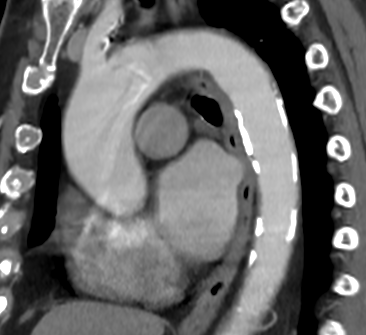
Oblique sagittal (candy-cane) CT angiogram reformat of the thoracic aorta.
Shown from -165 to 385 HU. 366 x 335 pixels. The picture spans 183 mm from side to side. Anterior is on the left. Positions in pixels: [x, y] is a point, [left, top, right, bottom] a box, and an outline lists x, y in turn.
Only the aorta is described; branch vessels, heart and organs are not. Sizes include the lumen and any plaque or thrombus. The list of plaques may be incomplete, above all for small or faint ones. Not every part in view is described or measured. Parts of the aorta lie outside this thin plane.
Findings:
Aorta from the ascending part to the descending thoracic part outline [202, 30, 237, 42, 265, 65, 284, 103, 297, 157, 297, 233, 271, 306, 249, 334, 216, 333, 249, 271, 259, 192, 234, 108, 206, 69, 172, 73, 143, 100, 132, 118, 135, 156, 65, 154, 66, 112, 84, 67, 138, 42]: single lumen, without dissection or stenosis; this cut does not show the true width, up to about 34 mm wide on this picture. Non-calcified wall material: [222, 328]; [267, 307]. Calcified plaque: [246, 141]; [253, 255]; [258, 230]; [281, 110]; [292, 230]; [294, 160].
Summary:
No dissection or stenosis here. Atherosclerosis, with calcified and non-calcified wall material.